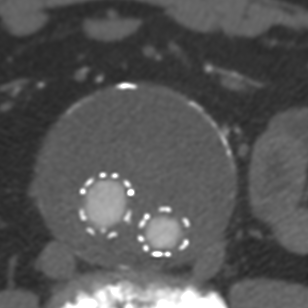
Axial CT angiogram image of the abdomen.
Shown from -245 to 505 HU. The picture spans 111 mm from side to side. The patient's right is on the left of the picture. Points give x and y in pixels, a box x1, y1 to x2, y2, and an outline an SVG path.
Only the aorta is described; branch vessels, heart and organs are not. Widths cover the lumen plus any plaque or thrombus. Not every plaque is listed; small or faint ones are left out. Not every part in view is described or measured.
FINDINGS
Abdominal aorta x1=42 y1=82 x2=234 y2=272: aneurysmal, diameter about 69 mm. Contrast-filled lumen: (x=107, y=205), on the right posterior side; (x=165, y=231), on the left posterior side. Non-calcified wall material: (x=156, y=144), about 20 HU. Bright stent struts ring the lumen.
Conclusion:
Aneurysm of the abdominal aorta. Non-calcified plaque or thrombus.